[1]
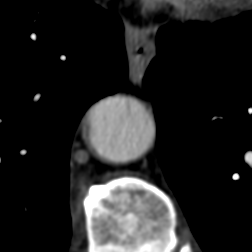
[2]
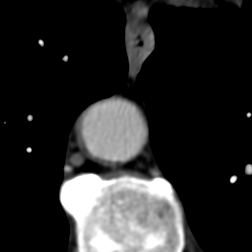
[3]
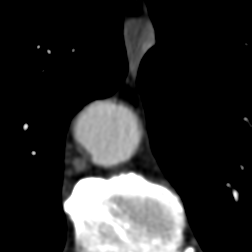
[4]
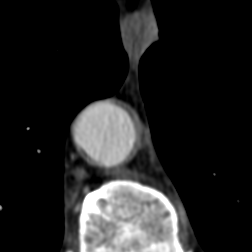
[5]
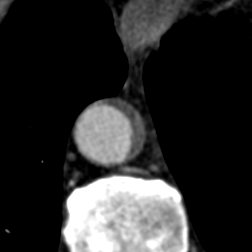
Axial CT angiogram series of the aorta from top to bottom.
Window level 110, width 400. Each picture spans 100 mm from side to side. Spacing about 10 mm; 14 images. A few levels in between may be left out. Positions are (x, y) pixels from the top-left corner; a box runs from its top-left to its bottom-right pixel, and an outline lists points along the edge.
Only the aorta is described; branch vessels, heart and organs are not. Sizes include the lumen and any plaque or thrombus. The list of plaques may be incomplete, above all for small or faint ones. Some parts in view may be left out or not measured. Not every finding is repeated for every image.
Image 2. Descending aorta outline (106, 96) (130, 99) (142, 109) (147, 118) (147, 145) (126, 166) (100, 166) (90, 160) (79, 145) (77, 125) (80, 115) (91, 102): no aneurysm, dissection or stenosis, diameter about 29 mm. Patent lumen: (113, 130). Non-calcified wall material: (108, 164), along the posterior wall.
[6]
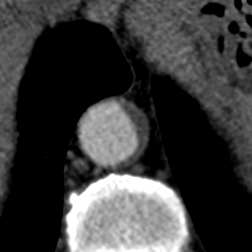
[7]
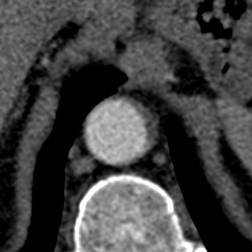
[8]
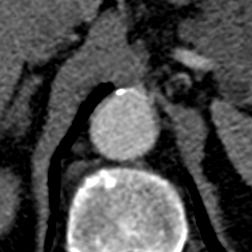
Image 7. Aorta outline (107, 96) (132, 99) (149, 118) (149, 145) (128, 166) (101, 166) (80, 145) (79, 124) (82, 114) (93, 102): mild dilatation, measuring 29 by 29 mm. Patent lumen: (114, 129). Non-calcified wall material: (140, 110), on the left anterior side.
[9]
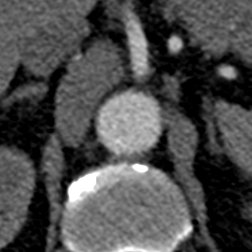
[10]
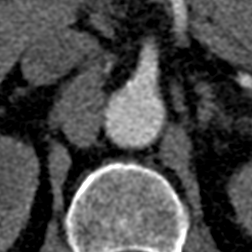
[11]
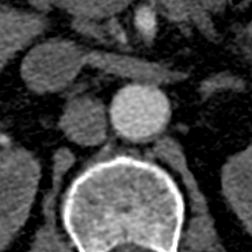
Image 10. Aorta outline (125, 85) (152, 94) (164, 108) (164, 121) (157, 135) (144, 145) (121, 145) (107, 133) (107, 103): not aneurysmal, dissected or narrowed, 24 x 23 mm.
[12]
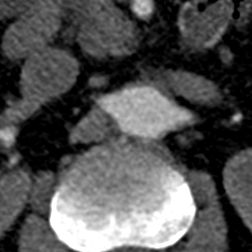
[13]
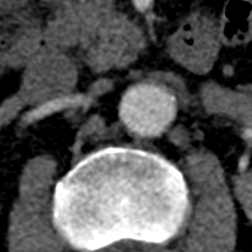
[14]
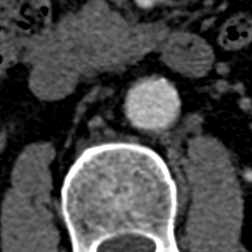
Image 13. Abdominal aorta outline (140, 84) (160, 85) (174, 103) (174, 116) (157, 135) (136, 133) (121, 120) (119, 108) (123, 97) (131, 87): not aneurysmal, dissected or narrowed, about 21 mm across.
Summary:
Mild dilatation of the aorta, seen from images 6 to 9. No dissection or stenosis on these images. Atherosclerosis, with calcified plaque and non-calcified plaque or thrombus.